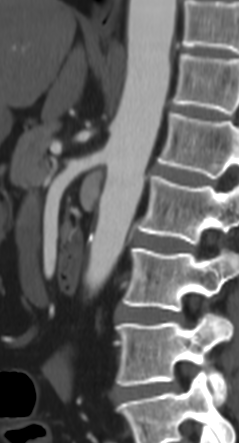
CT angiography of the abdomen, sagittal view.
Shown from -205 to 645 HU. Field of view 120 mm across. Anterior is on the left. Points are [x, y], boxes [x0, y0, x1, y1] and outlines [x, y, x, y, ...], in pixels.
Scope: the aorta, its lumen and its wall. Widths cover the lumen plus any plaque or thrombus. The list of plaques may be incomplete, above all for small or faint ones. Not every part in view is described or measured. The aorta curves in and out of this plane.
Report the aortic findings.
Aorta from the descending thoracic part to the abdominal part: outline [130, 0, 174, 0, 168, 88, 142, 174, 141, 193, 120, 251, 119, 265, 114, 266, 103, 292, 96, 299, 80, 300, 80, 273, 84, 267, 88, 227, 107, 178, 103, 149, 111, 135, 109, 127, 125, 87]
- finding: no aneurysm, dissection or stenosis
- size: greatest width here about 22 mm
- non-calcified wall material: outline [87, 243, 90, 244, 90, 254, 85, 279, 92, 290, 103, 281, 105, 282, 102, 292, 94, 300, 78, 299, 81, 295, 80, 273, 84, 267, 86, 250, 84, 247]; outline [95, 212, 98, 213, 97, 225, 94, 230, 90, 230, 88, 227]
- wall calcification: [91, 237]